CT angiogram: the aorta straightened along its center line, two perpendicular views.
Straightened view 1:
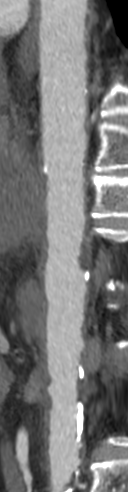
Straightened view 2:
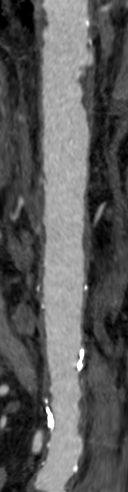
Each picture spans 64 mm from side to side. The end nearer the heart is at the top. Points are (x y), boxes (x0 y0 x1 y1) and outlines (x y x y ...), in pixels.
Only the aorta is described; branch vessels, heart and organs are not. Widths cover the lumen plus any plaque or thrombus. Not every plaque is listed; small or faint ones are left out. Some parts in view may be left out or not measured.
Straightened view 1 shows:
Aorta from the descending thoracic part to the abdominal part (34 0 93 491): no aneurysm, dissection or stenosis, greatest width here about 28 mm. Non-calcified plaque or thrombus: outline (37 11 40 12 38 33 34 28 34 14); outline (86 38 90 38 92 44 92 83 90 86 86 85 85 80 87 57 84 41); outline (90 91 93 93 93 104 92 110 87 111 85 96). Calcified plaque: (45 169); (69 491); (80 426); (81 373); (87 275).
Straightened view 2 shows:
Aorta from the descending thoracic part to the abdominal part (35 0 94 491): no aneurysm, dissection or stenosis, greatest width here about 28 mm. Non-calcified plaque or thrombus: (41 20); (85 82). Calcified plaque: (50 422); (75 468); (79 365).
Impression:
No aneurysm, dissection or stenosis here. Atherosclerosis, with calcified and non-calcified wall material.